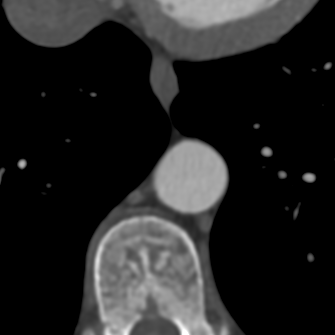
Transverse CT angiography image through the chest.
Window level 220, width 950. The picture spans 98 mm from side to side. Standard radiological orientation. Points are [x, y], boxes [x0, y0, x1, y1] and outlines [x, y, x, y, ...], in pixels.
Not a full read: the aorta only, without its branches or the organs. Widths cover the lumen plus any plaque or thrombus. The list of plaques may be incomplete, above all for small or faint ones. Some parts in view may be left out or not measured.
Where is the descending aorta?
[155, 142, 225, 210].
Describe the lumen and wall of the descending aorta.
Lumen: near 360 HU.
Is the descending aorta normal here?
No aneurysm, dissection or stenosis.
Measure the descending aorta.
Measuring 21 by 20 mm.